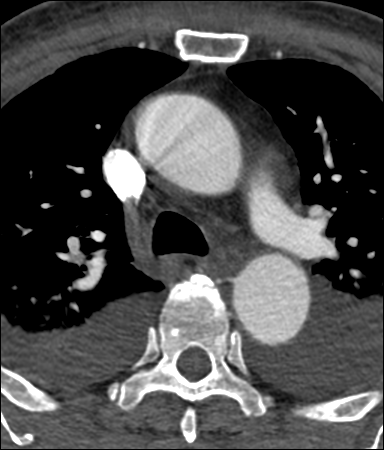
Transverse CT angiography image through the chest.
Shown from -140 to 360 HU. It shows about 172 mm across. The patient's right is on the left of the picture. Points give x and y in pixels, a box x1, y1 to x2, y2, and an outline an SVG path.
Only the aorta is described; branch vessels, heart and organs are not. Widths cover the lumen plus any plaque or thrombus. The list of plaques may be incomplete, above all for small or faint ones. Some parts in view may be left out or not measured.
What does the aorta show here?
Ascending aorta: x1=135 y1=95 x2=240 y2=194
- finding: slightly wide (borderline), with no dissection or stenosis
- size: about 39 mm wide, cut at a slant
Descending thoracic aorta: x1=234 y1=254 x2=309 y2=344
- finding: mildly dilated
- size: short axis about 34 mm (oblique cut)